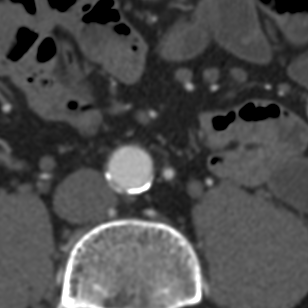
Axial CT angiography image of the abdomen.
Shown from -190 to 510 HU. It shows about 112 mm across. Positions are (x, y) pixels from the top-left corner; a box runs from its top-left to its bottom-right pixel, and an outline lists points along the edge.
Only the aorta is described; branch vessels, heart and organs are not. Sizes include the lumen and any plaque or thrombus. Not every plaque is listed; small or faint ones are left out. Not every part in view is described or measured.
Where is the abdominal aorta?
Outline (120, 148) (139, 148) (150, 157) (152, 183) (146, 191) (118, 191) (105, 178) (108, 163).
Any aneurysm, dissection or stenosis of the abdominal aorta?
Not aneurysmal, dissected or narrowed.
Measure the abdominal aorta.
18 x 17 mm.
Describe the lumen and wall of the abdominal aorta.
Patent lumen: near 300 HU. Wall calcification: (108, 176), along the right wall; (145, 187), along the left posterior wall.